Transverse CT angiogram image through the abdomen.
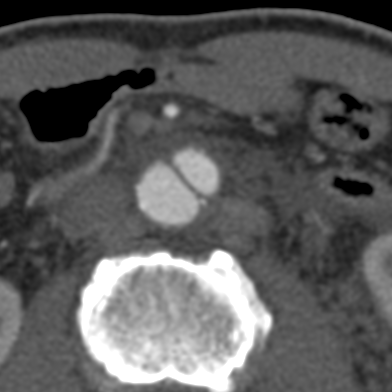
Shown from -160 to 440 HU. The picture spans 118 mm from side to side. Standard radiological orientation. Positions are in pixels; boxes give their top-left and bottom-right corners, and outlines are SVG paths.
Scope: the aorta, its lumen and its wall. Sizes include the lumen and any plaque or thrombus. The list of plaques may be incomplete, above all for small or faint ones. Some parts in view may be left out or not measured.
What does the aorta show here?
Abdominal aorta x1=136 y1=151 x2=219 y2=228: dissected, with a true and a false lumen, measuring 25 by 23 mm. True lumen: outline M183 151L201 153L215 165L217 187L212 192H201L178 167L174 158Z, along the left anterior wall. False lumen: outline M157 164L168 167L195 196L197 212L188 221L163 223L138 205L140 183Z, along the right posterior wall, near 260 HU. Non-calcified plaque or thrombus: (x=168, y=160), on the anterior side; outline M215 190L219 196L213 211L190 226L188 222L198 212V205L206 204V195Z, along the left posterior wall.